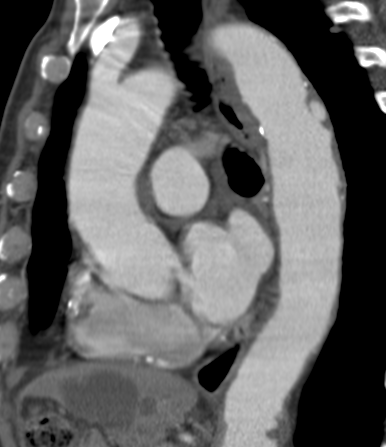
Oblique sagittal (candy-cane) CT angiogram reformat of the thoracic aorta.
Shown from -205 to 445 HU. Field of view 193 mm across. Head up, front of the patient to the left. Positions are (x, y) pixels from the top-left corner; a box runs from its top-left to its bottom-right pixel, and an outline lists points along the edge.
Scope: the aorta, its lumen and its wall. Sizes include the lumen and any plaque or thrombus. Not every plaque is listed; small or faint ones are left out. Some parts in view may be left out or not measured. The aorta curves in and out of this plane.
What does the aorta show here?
[{"segment": "ascending aorta", "location": "(70, 69)-(178, 260)", "finding": "borderline calibre; not dissected or narrowed", "size": "greatest width here about 36 mm"},
{"segment": "aorta from the arch to the descending thoracic part", "location": "outline (233, 24) (274, 36) (304, 81) (304, 102) (322, 107) (320, 124) (330, 134) (342, 199) (329, 317) (281, 400) (274, 428) (264, 434) (275, 446) (222, 446) (226, 397) (278, 308) (282, 266) (268, 139) (242, 100) (233, 65) (214, 45) (214, 32)", "finding": "wider than usual in the descending part", "size": "up to about 32 mm wide on this picture", "calcified plaque": "(261, 130)"}]